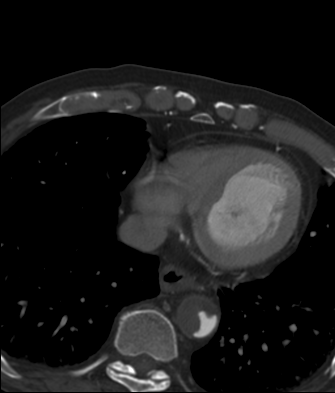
CT angiography of the chest, axial slice.
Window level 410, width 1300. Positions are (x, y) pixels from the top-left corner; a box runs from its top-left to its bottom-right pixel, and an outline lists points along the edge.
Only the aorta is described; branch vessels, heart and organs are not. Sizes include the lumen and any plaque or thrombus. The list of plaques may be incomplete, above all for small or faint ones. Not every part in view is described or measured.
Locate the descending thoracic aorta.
(179, 297)-(216, 336).
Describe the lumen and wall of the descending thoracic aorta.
Patent lumen: (206, 325), along the left posterior wall, taking 25% of the vessel's area, about 630 HU. Wall thickening: (189, 316), near 50 HU.
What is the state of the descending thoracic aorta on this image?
Non-enhancing thickening of the wall that narrows the lumen.